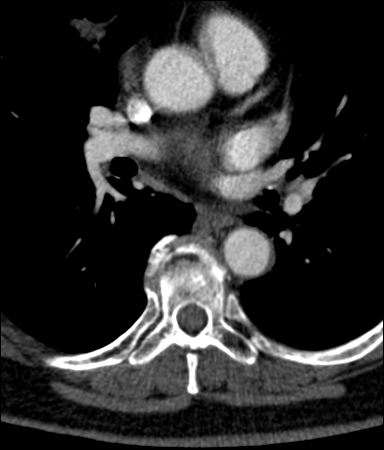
CT angiography of the chest, axial slice.
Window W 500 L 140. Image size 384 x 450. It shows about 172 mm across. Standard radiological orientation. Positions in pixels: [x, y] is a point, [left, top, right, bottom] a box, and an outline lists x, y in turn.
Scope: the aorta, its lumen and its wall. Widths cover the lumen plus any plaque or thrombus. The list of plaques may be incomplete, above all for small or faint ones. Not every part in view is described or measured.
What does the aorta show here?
Ascending aorta: [144, 48, 212, 110]
- finding: no aneurysm, dissection or stenosis
- size: measuring 31 by 28 mm
Descending thoracic aorta: [225, 230, 273, 276]
- finding: no aneurysm, dissection or stenosis
- size: 23 x 21 mm